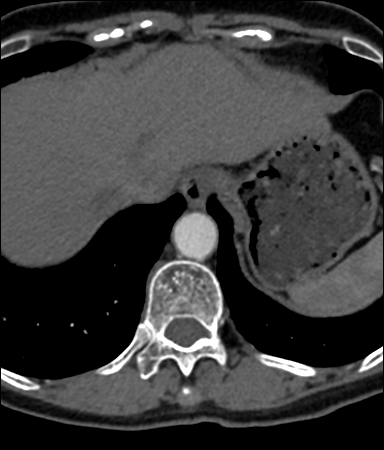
Axial CT angiogram image of the aorta.
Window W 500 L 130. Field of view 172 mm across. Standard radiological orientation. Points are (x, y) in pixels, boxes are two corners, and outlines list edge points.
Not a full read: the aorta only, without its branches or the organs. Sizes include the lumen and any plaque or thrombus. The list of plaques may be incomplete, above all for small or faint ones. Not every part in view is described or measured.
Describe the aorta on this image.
Aorta (176, 215)-(215, 257): not aneurysmal, dissected or narrowed, 19 x 18 mm. Lumen: about 240 HU.